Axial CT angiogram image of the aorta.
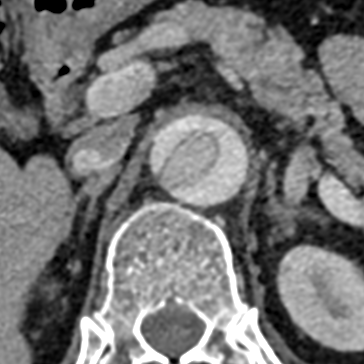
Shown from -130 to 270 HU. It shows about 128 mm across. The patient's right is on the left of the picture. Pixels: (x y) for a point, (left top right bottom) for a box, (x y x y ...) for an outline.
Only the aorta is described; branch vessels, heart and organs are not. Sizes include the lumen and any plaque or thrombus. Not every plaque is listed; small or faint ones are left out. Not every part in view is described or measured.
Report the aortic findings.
Aorta: (151 113 247 204)
- finding: dissected, with a true and a false lumen
- size: diameter about 33 mm
- true lumen: outline (188 135 195 140 202 136 211 138 216 158 200 174 191 174 166 186 164 181 170 179 163 174 170 160 170 150 182 146)
- false lumen: (220 180), around most of the circumference, near 170 HU